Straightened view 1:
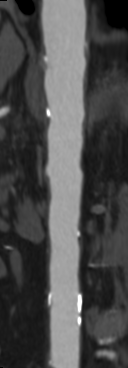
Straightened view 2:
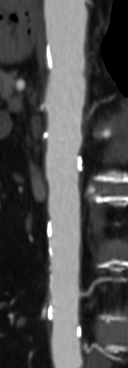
CT angiogram: the aorta straightened along its center line, two perpendicular views.
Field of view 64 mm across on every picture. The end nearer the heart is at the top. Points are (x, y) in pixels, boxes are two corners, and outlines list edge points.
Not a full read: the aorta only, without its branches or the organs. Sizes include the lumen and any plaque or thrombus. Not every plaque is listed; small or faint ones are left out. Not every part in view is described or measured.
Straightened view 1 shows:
Aorta from the descending thoracic part to the abdominal part outline (39, 0) (86, 0) (78, 367) (49, 367) (45, 360) (49, 347) (45, 341) (49, 317) (44, 261) (49, 205) (48, 182) (42, 175) (48, 155) (43, 134) (47, 97) (41, 69): no aneurysm, dissection or stenosis, up to about 23 mm wide on this picture. Wall calcification: (48, 112); (50, 296); (77, 233); (79, 303).
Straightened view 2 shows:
Aorta from the descending thoracic part to the abdominal part outline (41, 0) (87, 0) (88, 4) (79, 202) (82, 359) (78, 367) (52, 367) (46, 336) (50, 281) (46, 275) (51, 272) (46, 260) (49, 190) (42, 174) (46, 160) (40, 137) (47, 123) (47, 113) (40, 105) (48, 78): not aneurysmal, dissected or narrowed, up to about 21 mm wide on this picture. Non-calcified wall material: (49, 326). Wall calcification: (49, 56); (49, 231); (50, 310).
Conclusion:
No aneurysm, dissection or stenosis here. Atherosclerosis, with calcified and non-calcified wall material.